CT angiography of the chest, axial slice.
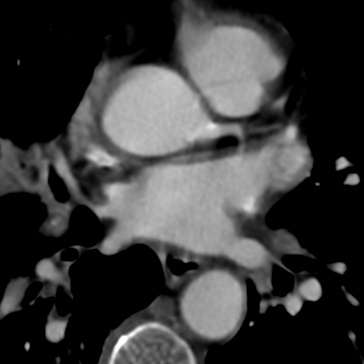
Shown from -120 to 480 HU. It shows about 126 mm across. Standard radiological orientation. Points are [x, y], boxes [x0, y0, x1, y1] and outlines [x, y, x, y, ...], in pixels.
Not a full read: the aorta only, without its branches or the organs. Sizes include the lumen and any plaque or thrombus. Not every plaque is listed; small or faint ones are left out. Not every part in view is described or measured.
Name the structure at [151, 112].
Contrast-filled lumen of the proximal ascending aorta.
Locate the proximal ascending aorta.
[102, 66, 208, 155].
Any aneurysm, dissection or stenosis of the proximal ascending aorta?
Single lumen, without aneurysm or stenosis.
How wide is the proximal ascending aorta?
Diameter about 34 mm.
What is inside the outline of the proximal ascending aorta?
Contrast-filled lumen: about 310 HU.
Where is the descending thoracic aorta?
[182, 274, 243, 337].
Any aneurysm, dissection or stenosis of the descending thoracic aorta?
Not aneurysmal, dissected or narrowed.
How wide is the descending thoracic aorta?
Measuring 23 by 21 mm.
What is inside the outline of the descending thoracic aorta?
Contrast-filled lumen: near 260 HU.